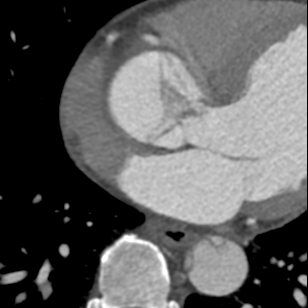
CT angiogram of the chest, axial slice.
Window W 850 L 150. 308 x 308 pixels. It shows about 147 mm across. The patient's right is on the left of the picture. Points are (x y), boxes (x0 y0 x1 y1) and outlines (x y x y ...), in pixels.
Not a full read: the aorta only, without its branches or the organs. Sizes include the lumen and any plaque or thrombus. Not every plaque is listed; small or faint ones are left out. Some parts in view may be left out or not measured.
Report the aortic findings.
Proximal ascending aorta: outline (147 54 167 54 185 62 195 72 203 90 203 110 198 124 181 141 166 147 147 147 133 141 120 130 110 110 110 91 116 76 133 59)
- finding: dissection
- size: 45 x 45 mm
- true lumen: (189 111), on the left side
- false lumen: (147 88), about 350 HU
Descending thoracic aorta: outline (209 236 219 236 233 242 245 257 247 264 245 276 241 283 227 294 209 294 200 291 189 277 186 260 192 254 194 246)
- finding: dissection
- size: diameter about 28 mm
- true lumen: (202 246), on the right anterior side; (214 239), on the anterior side
- false lumen: (219 270), near 280 HU
Stanford type A dissection, since it involves the ascending aorta.